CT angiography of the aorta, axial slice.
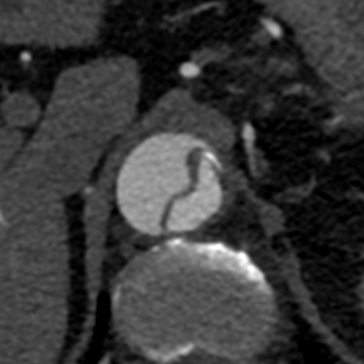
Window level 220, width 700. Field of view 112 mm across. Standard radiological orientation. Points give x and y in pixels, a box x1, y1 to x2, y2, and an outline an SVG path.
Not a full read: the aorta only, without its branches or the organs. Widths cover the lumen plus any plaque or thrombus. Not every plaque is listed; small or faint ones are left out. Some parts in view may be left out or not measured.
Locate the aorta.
Outline M161 135L198 139L220 166V201L192 229L144 232L123 213L119 203V175L128 157L148 139Z.
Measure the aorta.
Diameter about 32 mm.
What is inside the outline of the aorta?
True lumen: (x=188, y=212), on the left posterior side, about 320 HU. False lumen: (x=151, y=176), along the right wall, about 280 HU.
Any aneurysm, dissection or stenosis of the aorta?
Dissection, with two lumens.